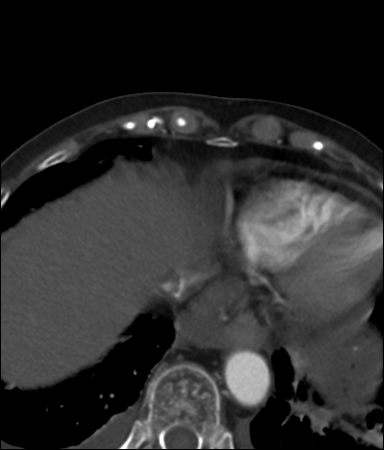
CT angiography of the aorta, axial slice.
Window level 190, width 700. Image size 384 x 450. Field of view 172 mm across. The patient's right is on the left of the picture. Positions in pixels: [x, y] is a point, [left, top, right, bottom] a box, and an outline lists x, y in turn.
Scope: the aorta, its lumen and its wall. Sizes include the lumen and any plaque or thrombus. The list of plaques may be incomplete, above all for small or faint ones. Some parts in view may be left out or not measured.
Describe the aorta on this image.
Aorta outline [240, 353, 254, 354, 266, 366, 266, 389, 256, 402, 238, 399, 227, 382, 228, 362]: single lumen, without aneurysm or stenosis, short axis about 18 mm (oblique cut).